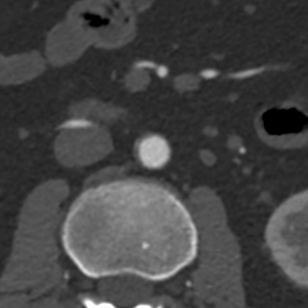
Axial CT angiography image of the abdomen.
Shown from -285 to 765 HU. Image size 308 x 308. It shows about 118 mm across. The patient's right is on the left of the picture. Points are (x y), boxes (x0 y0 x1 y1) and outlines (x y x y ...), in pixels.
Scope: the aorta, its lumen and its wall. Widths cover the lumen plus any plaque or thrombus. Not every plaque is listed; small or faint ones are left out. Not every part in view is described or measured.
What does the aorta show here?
Abdominal aorta: outline (145 130 159 132 168 145 168 158 158 168 139 164 132 153 134 139)
- finding: single lumen, without aneurysm or stenosis
- size: 15 x 14 mm
- patent lumen: outline (150 135 162 137 168 145 168 158 158 168 148 168 139 159 137 145), near 460 HU